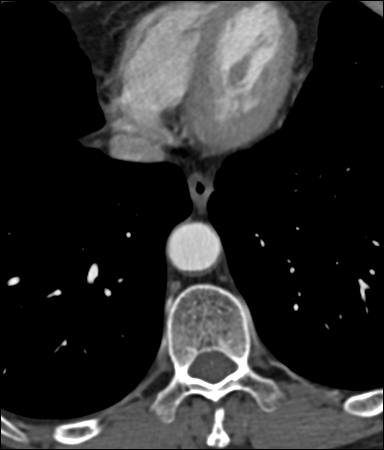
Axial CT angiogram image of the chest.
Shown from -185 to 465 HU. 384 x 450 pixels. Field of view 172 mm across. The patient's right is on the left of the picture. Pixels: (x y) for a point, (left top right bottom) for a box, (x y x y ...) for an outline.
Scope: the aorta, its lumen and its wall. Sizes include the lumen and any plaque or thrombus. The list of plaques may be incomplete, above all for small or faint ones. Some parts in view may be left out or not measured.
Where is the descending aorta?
Outline (188 222 201 222 211 227 219 240 216 260 204 272 195 275 188 275 174 266 168 255 168 240 171 234 181 224).
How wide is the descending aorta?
Diameter about 24 mm.
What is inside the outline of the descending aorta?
Contrast-filled lumen: about 310 HU.
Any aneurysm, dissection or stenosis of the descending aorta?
Not aneurysmal, dissected or narrowed.